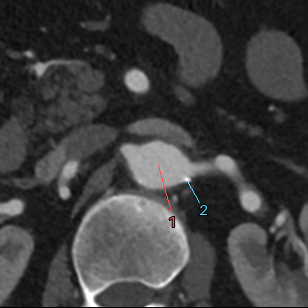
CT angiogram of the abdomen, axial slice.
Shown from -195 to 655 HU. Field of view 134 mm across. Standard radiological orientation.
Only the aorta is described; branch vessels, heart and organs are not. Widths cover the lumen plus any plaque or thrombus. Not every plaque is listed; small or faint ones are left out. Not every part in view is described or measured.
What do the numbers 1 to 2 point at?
1. Patent lumen of the abdominal aorta.
2. Calcified plaque in the abdominal aorta.
No aneurysm, dissection or stenosis here. Atherosclerosis, with aortic wall calcification.